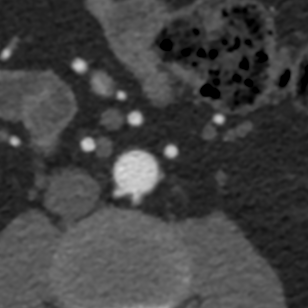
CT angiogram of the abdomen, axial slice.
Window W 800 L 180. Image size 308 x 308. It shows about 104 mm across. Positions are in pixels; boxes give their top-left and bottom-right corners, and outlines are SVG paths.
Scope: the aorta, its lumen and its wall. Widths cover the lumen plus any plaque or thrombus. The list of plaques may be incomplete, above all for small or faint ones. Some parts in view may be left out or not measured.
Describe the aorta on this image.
[{"segment": "abdominal aorta", "location": "outline M130 151H144L156 163V181L141 194H124L114 178L116 163Z", "finding": "unremarkable", "size": "about 15 mm across"}]